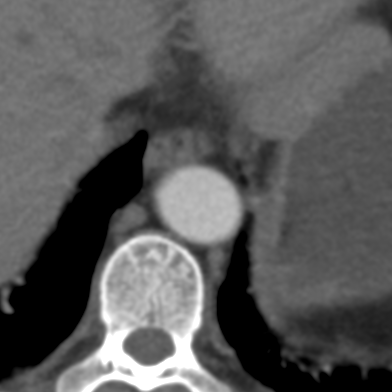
Axial CT angiogram image of the chest.
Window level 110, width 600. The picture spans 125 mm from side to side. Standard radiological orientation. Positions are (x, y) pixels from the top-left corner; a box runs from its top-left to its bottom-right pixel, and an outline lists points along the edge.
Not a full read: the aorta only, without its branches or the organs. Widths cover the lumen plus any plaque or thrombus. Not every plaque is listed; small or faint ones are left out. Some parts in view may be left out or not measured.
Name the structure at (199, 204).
Lumen of the descending aorta.
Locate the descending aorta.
(161, 171)-(238, 239).
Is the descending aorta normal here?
Normal.
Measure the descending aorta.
25 x 22 mm.
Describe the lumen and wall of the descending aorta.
Lumen: near 240 HU.